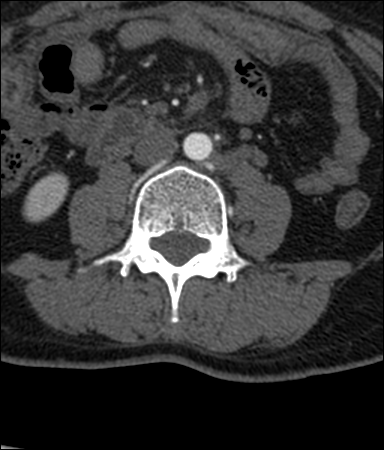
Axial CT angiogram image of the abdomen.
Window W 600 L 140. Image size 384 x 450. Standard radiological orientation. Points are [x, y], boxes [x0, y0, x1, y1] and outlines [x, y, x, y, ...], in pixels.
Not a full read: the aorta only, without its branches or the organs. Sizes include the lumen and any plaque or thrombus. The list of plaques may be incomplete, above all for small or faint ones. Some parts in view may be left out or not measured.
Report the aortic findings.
Abdominal aorta: [183, 134, 212, 158]
- finding: no aneurysm, dissection or stenosis